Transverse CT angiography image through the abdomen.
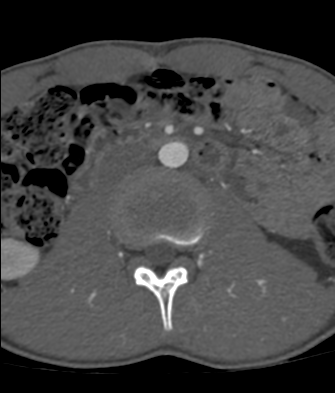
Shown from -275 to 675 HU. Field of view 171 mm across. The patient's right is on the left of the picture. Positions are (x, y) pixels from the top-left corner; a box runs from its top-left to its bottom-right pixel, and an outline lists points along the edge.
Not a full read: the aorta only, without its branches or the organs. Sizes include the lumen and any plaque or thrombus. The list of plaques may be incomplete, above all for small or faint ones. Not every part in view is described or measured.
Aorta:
Abdominal aorta outline (169, 143) (181, 143) (186, 148) (186, 159) (175, 167) (165, 165) (159, 158) (160, 149): unremarkable, measuring 15 by 13 mm.
IMPRESSION
Normal aorta here.